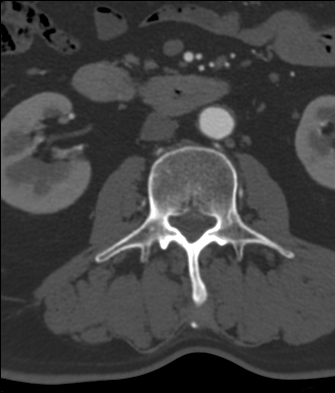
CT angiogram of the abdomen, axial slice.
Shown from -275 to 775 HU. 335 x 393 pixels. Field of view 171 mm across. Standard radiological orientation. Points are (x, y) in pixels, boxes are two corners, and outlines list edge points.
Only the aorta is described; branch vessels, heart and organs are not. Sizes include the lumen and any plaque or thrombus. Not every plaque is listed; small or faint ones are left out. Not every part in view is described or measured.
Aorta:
Abdominal aorta (199, 102)-(233, 138): no aneurysm, dissection or stenosis, measuring 19 by 18 mm. Contrast-filled lumen: about 430 HU. Non-calcified wall material: outline (215, 102) (225, 103) (233, 111) (233, 115) (231, 116) (227, 110) (219, 106) (214, 106), on the left anterior side, near 40 HU.
Summary:
No aneurysm, dissection or stenosis here. Atherosclerosis, with non-calcified plaque or thrombus.